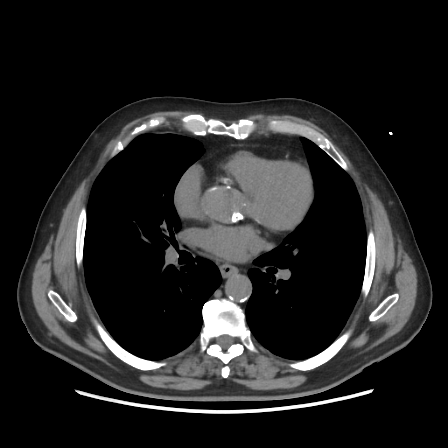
Axial CT image of the chest.
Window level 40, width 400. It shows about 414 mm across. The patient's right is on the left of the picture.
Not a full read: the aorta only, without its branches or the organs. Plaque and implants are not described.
In view: proximal ascending aorta and descending aorta.
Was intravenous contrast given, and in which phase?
This is an unenhanced scan. Attenuation in the aorta is near 50 HU.
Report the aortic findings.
No significant aortic disease.